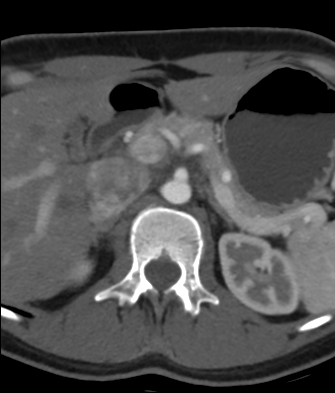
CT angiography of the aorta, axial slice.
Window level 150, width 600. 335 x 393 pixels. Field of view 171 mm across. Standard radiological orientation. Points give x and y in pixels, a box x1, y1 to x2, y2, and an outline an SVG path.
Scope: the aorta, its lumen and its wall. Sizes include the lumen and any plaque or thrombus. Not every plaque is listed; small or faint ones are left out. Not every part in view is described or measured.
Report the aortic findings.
Aorta x1=164 y1=179 x2=189 y2=202: normal, 13 x 12 mm.